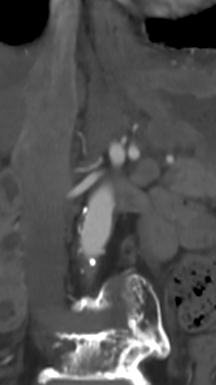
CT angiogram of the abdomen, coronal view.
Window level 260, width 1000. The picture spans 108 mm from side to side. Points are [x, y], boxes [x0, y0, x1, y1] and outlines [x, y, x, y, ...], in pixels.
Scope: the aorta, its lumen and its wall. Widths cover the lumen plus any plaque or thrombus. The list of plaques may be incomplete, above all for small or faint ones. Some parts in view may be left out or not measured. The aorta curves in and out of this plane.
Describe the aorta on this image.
Abdominal aorta [77, 185, 118, 254]: not aneurysmal, dissected or narrowed, up to about 16 mm wide on this picture. Lumen: outline [104, 188, 110, 193, 112, 202, 107, 236, 95, 254, 88, 254, 83, 249, 82, 232, 88, 214, 88, 205, 96, 193]. Non-calcified plaque or thrombus: [113, 216]. Wall calcification: [85, 210].